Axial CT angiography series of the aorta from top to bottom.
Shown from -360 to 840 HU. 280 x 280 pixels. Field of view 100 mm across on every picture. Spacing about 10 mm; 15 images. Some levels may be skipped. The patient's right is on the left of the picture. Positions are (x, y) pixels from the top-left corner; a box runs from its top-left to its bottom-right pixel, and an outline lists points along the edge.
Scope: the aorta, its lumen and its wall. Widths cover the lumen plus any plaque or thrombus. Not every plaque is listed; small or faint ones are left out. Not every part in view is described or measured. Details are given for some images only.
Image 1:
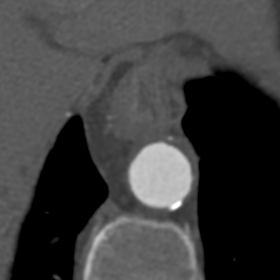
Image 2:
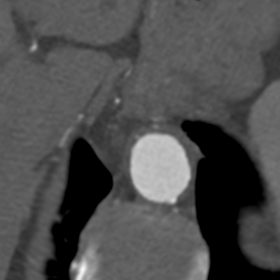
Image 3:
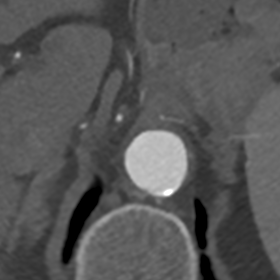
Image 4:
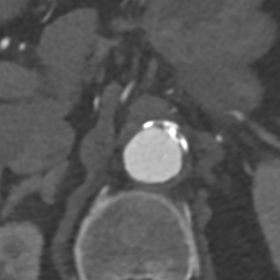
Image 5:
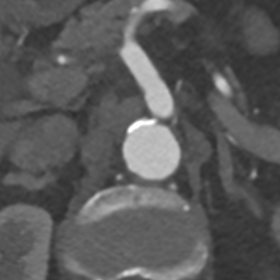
Image 3. Aorta outline (148, 129) (174, 132) (192, 156) (182, 188) (173, 197) (161, 201) (150, 199) (131, 180) (123, 163) (123, 154) (129, 144): single lumen, without aneurysm or stenosis, 26 x 23 mm. Wall calcification: (168, 192), on the posterior side.
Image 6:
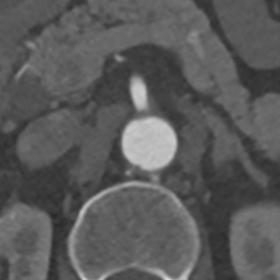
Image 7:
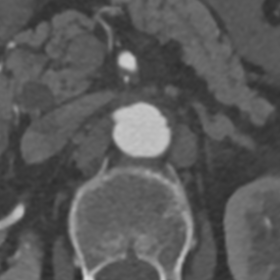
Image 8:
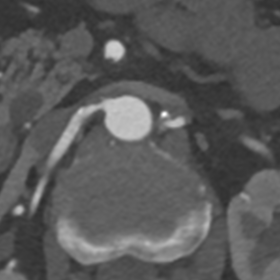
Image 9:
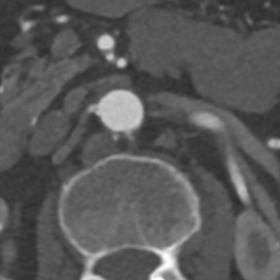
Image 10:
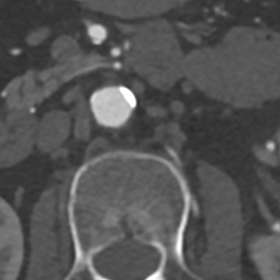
Image 8. Abdominal aorta outline (122, 95) (139, 97) (156, 116) (156, 124) (137, 141) (124, 141) (112, 135) (104, 125) (101, 101) (105, 97): single lumen, without aneurysm or stenosis, about 16 mm wide, cut at a slant.
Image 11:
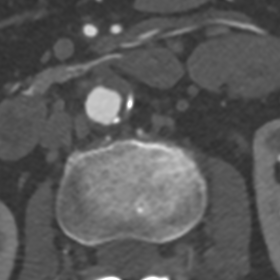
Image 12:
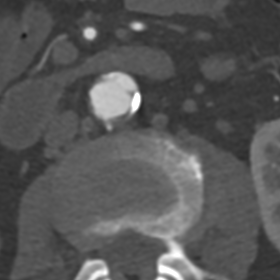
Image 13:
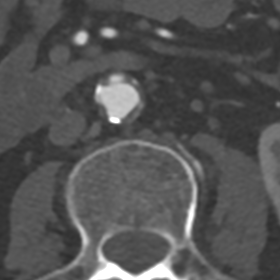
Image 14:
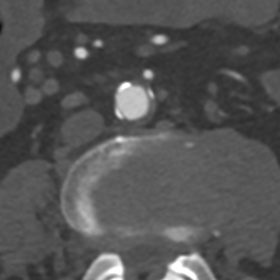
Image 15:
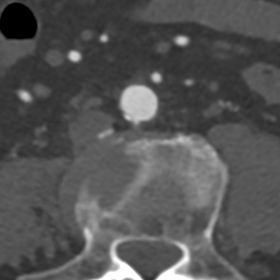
Image 13. Abdominal aorta outline (113, 74) (133, 80) (143, 99) (139, 114) (122, 124) (114, 124) (106, 110) (95, 101) (95, 86): single lumen, without aneurysm or stenosis, measuring 18 by 16 mm. Wall calcification: (99, 89), along the right wall; (115, 120), along the posterior wall.
Summary:
No aneurysm, dissection or stenosis on these images. Atherosclerosis, with calcified plaque and non-calcified plaque or thrombus.